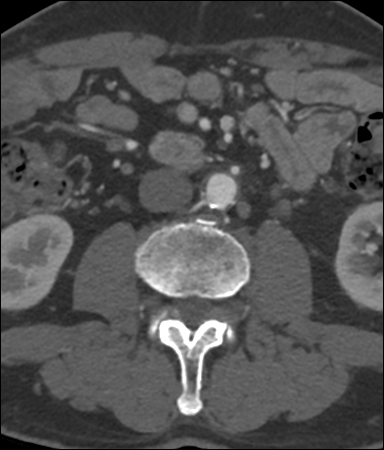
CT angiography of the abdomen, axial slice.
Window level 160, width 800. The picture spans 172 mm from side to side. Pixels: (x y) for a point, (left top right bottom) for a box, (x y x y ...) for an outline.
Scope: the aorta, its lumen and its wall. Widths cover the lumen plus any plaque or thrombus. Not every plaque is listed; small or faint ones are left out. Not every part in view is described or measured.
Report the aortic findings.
Abdominal aorta outline (215 174 229 176 236 185 234 202 222 209 212 209 204 200 207 183): not aneurysmal, dissected or narrowed, 17 x 14 mm. Contrast-filled lumen: about 310 HU. Calcified plaque: (213 206), along the right posterior wall.